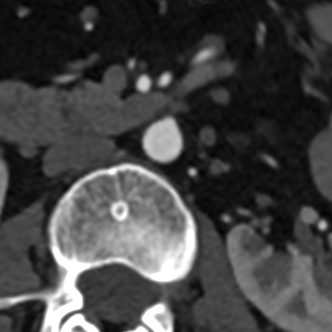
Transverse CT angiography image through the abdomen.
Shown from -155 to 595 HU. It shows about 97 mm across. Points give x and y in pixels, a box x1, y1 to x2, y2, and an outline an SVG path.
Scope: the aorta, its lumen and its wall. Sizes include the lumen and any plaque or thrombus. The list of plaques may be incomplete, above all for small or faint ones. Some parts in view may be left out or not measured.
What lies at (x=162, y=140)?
Contrast-filled lumen of the abdominal aorta.
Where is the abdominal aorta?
Outline M158 123H170L180 137V148L170 158H156L146 149V135Z.
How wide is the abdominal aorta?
11 x 10 mm.
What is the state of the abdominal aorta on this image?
Single lumen, without aneurysm or stenosis.
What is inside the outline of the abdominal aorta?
Contrast-filled lumen: about 380 HU.